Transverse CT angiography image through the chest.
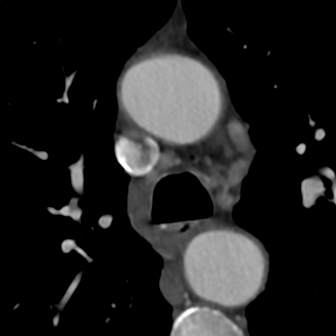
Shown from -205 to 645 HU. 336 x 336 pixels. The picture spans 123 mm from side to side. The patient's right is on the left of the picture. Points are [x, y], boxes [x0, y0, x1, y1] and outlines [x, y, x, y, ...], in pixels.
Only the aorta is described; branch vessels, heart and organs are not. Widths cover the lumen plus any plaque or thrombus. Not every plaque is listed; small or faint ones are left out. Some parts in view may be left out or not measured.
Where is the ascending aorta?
[122, 56, 219, 141].
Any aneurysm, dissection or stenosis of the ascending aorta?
Single lumen, without aneurysm or stenosis.
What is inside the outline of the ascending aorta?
Patent lumen: about 350 HU.
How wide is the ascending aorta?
About 34 mm across.
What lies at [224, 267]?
Patent lumen of the descending aorta.
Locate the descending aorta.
[186, 232, 261, 304].
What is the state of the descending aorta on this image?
Normal.
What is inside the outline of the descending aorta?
Patent lumen: near 340 HU.
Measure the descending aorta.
30 x 26 mm.